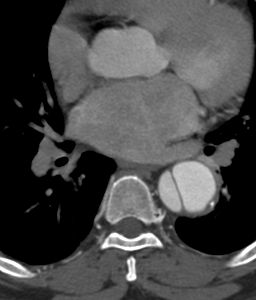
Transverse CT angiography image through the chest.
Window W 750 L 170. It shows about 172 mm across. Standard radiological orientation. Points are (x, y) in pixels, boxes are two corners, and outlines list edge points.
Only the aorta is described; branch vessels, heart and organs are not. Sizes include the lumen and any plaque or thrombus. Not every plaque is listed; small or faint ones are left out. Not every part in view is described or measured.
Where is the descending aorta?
(158, 158)-(216, 212).
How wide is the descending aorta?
About 38 mm across.
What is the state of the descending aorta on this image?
Dissected, with a true and a false lumen.
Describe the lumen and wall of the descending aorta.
True lumen: outline (167, 170) (172, 173) (184, 206) (180, 211) (171, 210) (162, 201) (158, 192) (160, 177), on the right side, near 320 HU. False lumen: outline (198, 159) (202, 159) (206, 164) (216, 184) (216, 191) (210, 203) (201, 211) (191, 211) (185, 208) (172, 168) (179, 162) (188, 160) (197, 161), on the left side, about 350 HU.